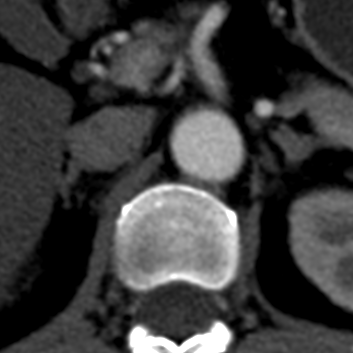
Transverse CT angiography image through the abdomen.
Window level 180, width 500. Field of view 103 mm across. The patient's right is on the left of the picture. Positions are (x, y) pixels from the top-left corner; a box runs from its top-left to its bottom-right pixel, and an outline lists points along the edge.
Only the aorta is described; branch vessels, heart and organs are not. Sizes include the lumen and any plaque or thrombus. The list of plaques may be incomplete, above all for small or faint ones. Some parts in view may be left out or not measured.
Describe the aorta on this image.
Abdominal aorta outline (198, 110) (226, 115) (240, 136) (240, 164) (221, 181) (205, 181) (187, 174) (177, 164) (172, 150) (174, 127) (188, 113): normal, 22 x 20 mm.